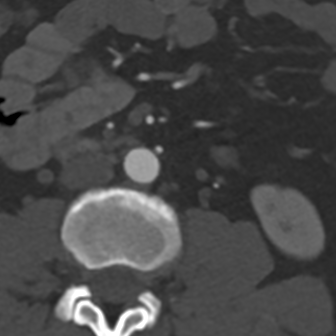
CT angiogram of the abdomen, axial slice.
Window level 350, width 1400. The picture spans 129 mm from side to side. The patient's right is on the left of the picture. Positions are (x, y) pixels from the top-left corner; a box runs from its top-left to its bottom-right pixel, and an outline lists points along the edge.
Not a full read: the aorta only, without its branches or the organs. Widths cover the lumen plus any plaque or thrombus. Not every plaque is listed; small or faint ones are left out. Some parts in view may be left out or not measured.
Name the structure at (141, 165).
Contrast-filled lumen of the abdominal aorta.
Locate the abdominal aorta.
Outline (134, 150) (146, 150) (157, 160) (157, 171) (150, 180) (137, 180) (128, 173) (127, 157).
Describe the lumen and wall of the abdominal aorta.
Contrast-filled lumen: about 520 HU.
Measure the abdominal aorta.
13 x 12 mm.
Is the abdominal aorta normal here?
Normal.